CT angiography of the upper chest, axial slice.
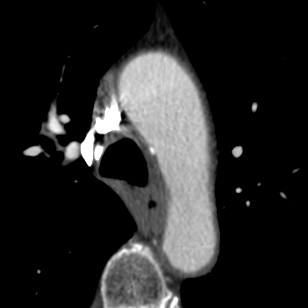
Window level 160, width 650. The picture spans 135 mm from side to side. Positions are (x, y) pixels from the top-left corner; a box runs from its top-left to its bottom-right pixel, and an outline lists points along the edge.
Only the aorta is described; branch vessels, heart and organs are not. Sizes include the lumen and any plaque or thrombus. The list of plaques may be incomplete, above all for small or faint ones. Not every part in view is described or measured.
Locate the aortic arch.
Outline (153, 46) (167, 47) (179, 53) (189, 64) (203, 90) (212, 121) (215, 142) (213, 201) (219, 217) (218, 261) (208, 274) (193, 280) (183, 280) (173, 275) (162, 261) (162, 246) (172, 196) (158, 159) (147, 150) (146, 139) (133, 122) (118, 110) (115, 99) (124, 67).
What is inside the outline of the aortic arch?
Contrast-filled lumen: about 320 HU. Non-calcified wall material: (155, 49); outline (213, 201) (219, 217) (218, 261) (208, 274) (193, 280) (183, 280) (165, 267) (162, 253) (166, 253) (173, 267) (185, 273) (198, 270) (210, 260) (216, 243) (211, 214); outline (173, 52) (184, 58) (197, 78) (212, 121) (215, 170) (211, 200) (208, 197) (207, 127) (201, 100) (193, 81) (173, 57). Calcified plaque: (152, 150).
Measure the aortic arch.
Cut lengthwise, about 35 mm wide.
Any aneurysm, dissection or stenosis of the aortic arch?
Mild dilatation; no dissection or stenosis.